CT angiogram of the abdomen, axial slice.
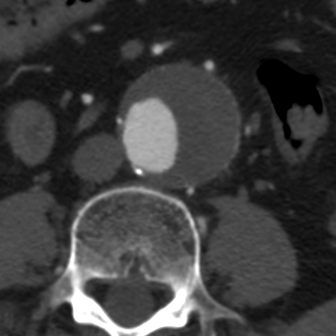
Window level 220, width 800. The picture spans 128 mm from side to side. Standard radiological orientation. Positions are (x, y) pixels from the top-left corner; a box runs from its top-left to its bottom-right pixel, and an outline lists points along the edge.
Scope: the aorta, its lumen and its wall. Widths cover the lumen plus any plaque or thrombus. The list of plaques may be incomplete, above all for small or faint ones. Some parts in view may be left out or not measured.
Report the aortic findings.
[{"segment": "abdominal aorta", "location": "(117, 63)-(236, 182)", "finding": "aneurysmal dilatation", "size": "diameter about 45 mm", "lumen": "outline (149, 98) (156, 98) (167, 107) (176, 129) (176, 150) (172, 163) (160, 171) (133, 166) (124, 143) (129, 109), on the right posterior side", "non-calcified plaque or thrombus": "(203, 118), about 30 HU", "calcified plaque": "(138, 171), on the right posterior side"}]